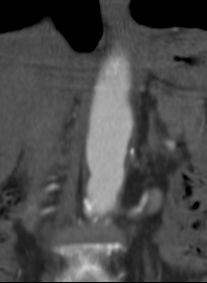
CT angiogram of the abdomen, coronal view.
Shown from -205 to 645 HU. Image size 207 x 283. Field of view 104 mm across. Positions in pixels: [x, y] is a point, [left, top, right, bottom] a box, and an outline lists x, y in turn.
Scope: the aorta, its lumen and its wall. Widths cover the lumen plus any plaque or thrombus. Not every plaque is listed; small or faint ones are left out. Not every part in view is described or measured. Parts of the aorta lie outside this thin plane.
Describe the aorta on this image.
Aorta from the diaphragm to the abdominal part: outline [116, 55, 122, 55, 127, 64, 125, 99, 131, 113, 141, 113, 141, 130, 129, 134, 123, 191, 116, 193, 112, 217, 93, 219, 83, 203, 89, 197, 82, 167, 89, 134, 85, 116, 91, 112, 106, 63]
- finding: no aneurysm, dissection or stenosis
- size: only partly in this plane
- non-calcified wall material: [87, 123]; [87, 169]; [137, 121]
- wall calcification: [89, 207]